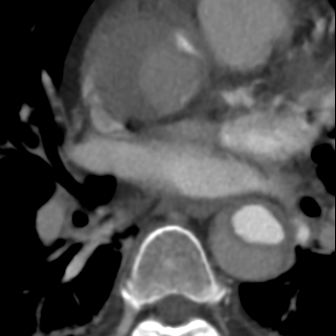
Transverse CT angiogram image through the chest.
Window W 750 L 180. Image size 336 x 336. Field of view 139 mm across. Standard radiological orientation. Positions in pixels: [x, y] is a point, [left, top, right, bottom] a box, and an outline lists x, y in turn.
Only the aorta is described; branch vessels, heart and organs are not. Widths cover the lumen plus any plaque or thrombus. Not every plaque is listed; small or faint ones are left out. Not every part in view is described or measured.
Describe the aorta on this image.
Ascending aorta outline [142, 20, 165, 20, 181, 26, 196, 41, 201, 51, 202, 80, 198, 93, 181, 111, 165, 118, 126, 118, 102, 98, 95, 82, 95, 59, 102, 42, 116, 28]: dissection, 46 x 41 mm. True lumen: outline [179, 30, 183, 30, 188, 36, 197, 54, 179, 50], on the left anterior side. False lumen: [140, 73], around most of the circumference, about 90 HU.
Descending thoracic aorta outline [244, 199, 263, 199, 275, 204, 288, 217, 293, 229, 293, 248, 288, 260, 275, 273, 263, 278, 243, 278, 230, 273, 218, 263, 213, 252, 216, 219, 233, 204]: dissection, with two lumens, diameter about 34 mm. True lumen: [255, 225], on the anterior side, near 380 HU. False lumen: [245, 261], along the posterior wall, near 150 HU.
Stanford type A dissection, since it involves the ascending aorta.